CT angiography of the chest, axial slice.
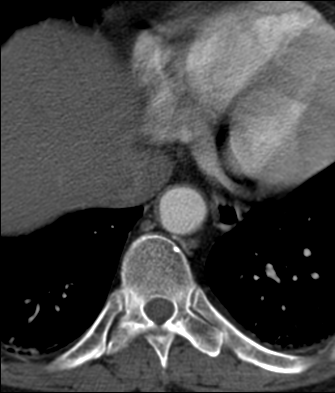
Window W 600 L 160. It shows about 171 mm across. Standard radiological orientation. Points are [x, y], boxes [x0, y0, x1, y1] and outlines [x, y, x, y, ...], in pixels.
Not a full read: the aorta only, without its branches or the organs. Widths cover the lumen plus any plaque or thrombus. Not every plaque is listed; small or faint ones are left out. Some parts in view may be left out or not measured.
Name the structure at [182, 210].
Contrast-filled lumen of the descending aorta.
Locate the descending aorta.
Outline [177, 187, 194, 190, 205, 206, 205, 212, 199, 223, 188, 232, 183, 233, 173, 233, 161, 222, 161, 198, 169, 190].
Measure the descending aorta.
24 x 23 mm.
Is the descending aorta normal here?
Not aneurysmal, dissected or narrowed.
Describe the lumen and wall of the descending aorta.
Contrast-filled lumen: near 250 HU.